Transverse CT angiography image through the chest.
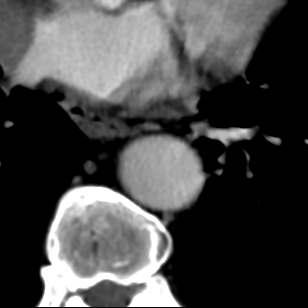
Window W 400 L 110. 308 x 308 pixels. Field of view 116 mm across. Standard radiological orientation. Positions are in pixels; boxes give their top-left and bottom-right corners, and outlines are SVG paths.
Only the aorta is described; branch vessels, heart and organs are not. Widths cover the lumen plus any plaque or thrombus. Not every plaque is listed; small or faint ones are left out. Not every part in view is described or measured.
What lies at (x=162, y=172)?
Patent lumen of the descending aorta.
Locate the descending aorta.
x1=125 y1=137 x2=203 y2=207.
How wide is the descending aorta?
Measuring 30 by 26 mm.
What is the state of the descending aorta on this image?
Single lumen, without aneurysm or stenosis.
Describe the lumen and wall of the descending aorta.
Patent lumen: about 170 HU.